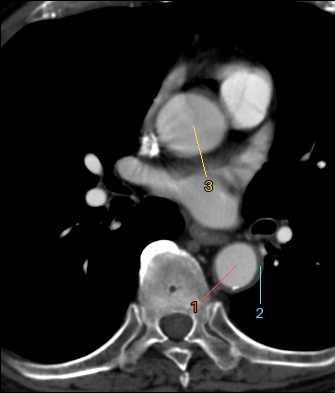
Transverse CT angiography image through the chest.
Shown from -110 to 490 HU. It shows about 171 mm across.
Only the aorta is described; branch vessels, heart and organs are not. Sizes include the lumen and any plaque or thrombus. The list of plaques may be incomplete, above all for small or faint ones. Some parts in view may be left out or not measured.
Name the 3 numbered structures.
1. Patent lumen of the descending thoracic aorta.
2. Non-calcified wall material in the descending thoracic aorta.
3. Patent lumen of the ascending aorta.
No aneurysm, dissection or stenosis here. Atherosclerosis, with non-calcified plaque or thrombus.